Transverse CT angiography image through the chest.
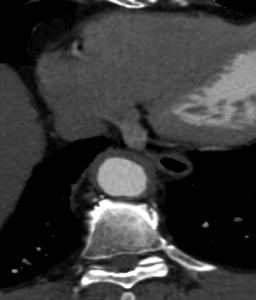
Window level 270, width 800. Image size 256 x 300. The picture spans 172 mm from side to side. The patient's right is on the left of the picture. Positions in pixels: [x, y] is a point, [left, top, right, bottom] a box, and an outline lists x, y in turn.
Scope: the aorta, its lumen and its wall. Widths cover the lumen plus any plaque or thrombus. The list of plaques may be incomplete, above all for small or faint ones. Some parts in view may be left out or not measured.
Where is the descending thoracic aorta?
Outline [107, 150, 132, 150, 140, 153, 148, 160, 156, 176, 156, 186, 154, 191, 147, 198, 132, 200, 123, 195, 104, 193, 96, 187, 90, 176, 90, 165, 92, 160, 99, 153].
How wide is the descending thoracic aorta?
Short axis about 33 mm (oblique cut).
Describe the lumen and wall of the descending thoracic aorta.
Contrast-filled lumen: outline [115, 157, 127, 159, 142, 168, 146, 177, 145, 188, 138, 195, 111, 195, 100, 186, 97, 180, 100, 166, 106, 159], about 410 HU. Non-calcified plaque or thrombus: [141, 161], about 60 HU.
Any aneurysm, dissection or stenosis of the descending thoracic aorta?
Wider than usual; no dissection or stenosis.